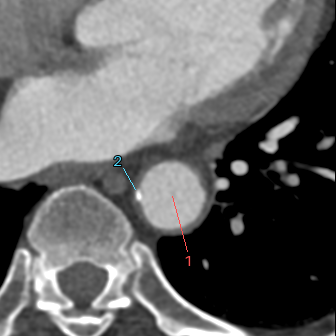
Axial CT angiography image of the chest.
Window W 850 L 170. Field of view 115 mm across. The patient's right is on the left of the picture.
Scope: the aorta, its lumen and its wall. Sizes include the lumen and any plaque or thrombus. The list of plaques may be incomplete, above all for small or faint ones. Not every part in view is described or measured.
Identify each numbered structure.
1. Patent lumen of the descending aorta.
2. Calcified plaque in the descending aorta.
No aneurysm, dissection or stenosis here. Atherosclerosis, with calcified plaque.